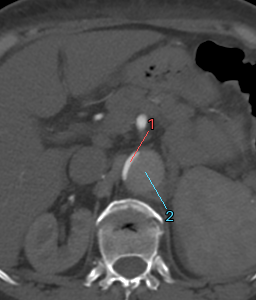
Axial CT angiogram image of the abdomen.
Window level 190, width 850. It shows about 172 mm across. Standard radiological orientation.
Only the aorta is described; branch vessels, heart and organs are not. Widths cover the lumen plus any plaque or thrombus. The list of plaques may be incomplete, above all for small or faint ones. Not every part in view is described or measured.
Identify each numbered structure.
1. True lumen of the abdominal aorta.
2. Non-calcified plaque or thrombus in the abdominal aorta.
Dissection of the abdominal aorta.